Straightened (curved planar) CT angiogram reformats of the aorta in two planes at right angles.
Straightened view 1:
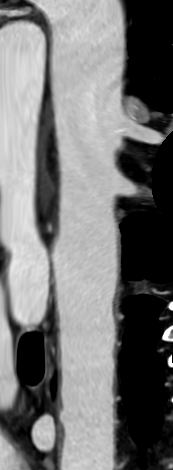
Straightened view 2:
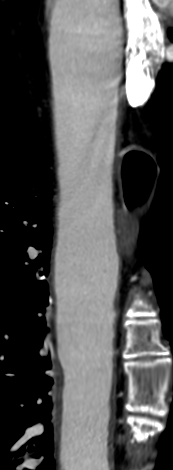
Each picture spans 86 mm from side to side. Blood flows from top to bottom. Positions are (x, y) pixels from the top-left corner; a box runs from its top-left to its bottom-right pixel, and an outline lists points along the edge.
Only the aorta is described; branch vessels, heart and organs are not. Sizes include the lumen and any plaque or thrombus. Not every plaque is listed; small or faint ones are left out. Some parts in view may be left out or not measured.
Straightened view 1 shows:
Aorta from the ascending part to the descending thoracic part outline (29, 0) (119, 1) (122, 108) (162, 138) (152, 143) (123, 135) (113, 156) (116, 169) (137, 190) (112, 200) (119, 281) (112, 376) (117, 469) (59, 466) (61, 348) (51, 255) (60, 227) (61, 164) (52, 29): wider than usual in the descending part. Non-calcified wall material: (61, 429).
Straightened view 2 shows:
Aorta from the ascending part to the descending thoracic part (47, 0)-(123, 469): mildly dilated in the descending part. Non-calcified wall material: (59, 390); (111, 428).
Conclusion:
Mild dilatation of the descending aorta. Atherosclerosis, with non-calcified plaque or thrombus.